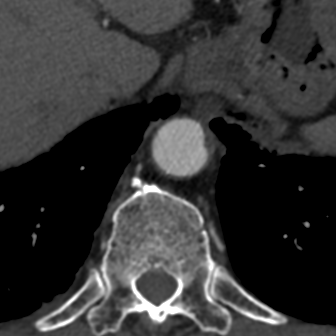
Transverse CT angiography image through the chest.
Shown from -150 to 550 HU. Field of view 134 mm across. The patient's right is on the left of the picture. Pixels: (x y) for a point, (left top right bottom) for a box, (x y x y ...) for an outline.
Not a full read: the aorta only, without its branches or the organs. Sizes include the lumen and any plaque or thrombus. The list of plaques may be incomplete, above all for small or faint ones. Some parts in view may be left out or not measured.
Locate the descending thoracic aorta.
(153 119 207 175).
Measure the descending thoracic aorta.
23 x 22 mm.
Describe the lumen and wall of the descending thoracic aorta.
Lumen: about 280 HU.
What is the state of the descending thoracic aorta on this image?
Not aneurysmal, dissected or narrowed.